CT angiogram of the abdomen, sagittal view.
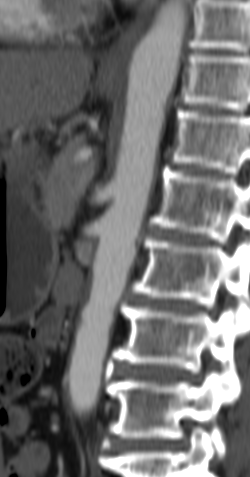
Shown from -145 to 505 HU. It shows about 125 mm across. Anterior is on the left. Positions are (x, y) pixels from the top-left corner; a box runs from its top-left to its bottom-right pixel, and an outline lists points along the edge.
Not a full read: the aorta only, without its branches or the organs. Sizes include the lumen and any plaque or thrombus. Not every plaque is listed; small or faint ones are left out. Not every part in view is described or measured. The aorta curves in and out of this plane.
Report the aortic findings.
Aorta from the descending thoracic part to the abdominal part outline (170, 0) (188, 3) (183, 6) (191, 23) (155, 156) (152, 203) (142, 221) (127, 287) (122, 288) (114, 313) (96, 409) (90, 416) (73, 417) (65, 400) (65, 361) (83, 288) (95, 261) (96, 223) (112, 204) (103, 188) (114, 179) (123, 65) (146, 34) (151, 18): not aneurysmal, dissected or narrowed, greatest width here about 26 mm. Non-calcified wall material: (76, 414); (86, 294); (123, 95).